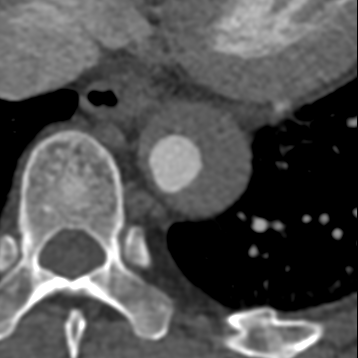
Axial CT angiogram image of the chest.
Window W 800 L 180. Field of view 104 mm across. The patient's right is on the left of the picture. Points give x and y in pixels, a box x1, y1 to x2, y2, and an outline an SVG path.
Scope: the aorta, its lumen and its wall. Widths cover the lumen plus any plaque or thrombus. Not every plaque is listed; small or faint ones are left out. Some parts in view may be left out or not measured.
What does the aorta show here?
Descending aorta: outline M179 101L222 108L240 124L252 157V170L245 189L231 203L188 212L170 205L149 180L140 154L142 133L161 108Z
- finding: dissection, with two lumens
- size: measuring 34 by 31 mm
- true lumen: outline M170 135L186 137L199 152L201 163L196 175L175 192L158 186L149 163L151 150Z, on the right side, near 320 HU
- false lumen: (x=222, y=155), around most of the circumference, about 70 HU